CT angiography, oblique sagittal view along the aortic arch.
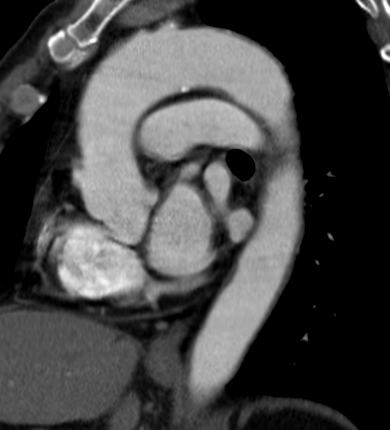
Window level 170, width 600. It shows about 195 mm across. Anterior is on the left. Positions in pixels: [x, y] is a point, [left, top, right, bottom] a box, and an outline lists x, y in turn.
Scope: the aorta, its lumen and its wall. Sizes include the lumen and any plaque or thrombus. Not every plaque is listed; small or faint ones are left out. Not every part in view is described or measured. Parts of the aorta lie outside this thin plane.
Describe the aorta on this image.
Aorta from the ascending part to the descending thoracic part outline [171, 22, 179, 30, 231, 32, 274, 60, 289, 89, 288, 143, 223, 89, 175, 91, 151, 104, 132, 133, 138, 173, 157, 192, 154, 204, 85, 204, 78, 130, 89, 80, 123, 42]: single lumen, without dissection or stenosis; this cut does not show the true width, up to about 33 mm wide on this picture.
Descending thoracic aorta outline [293, 162, 298, 175, 298, 234, 282, 280, 231, 374, 209, 395, 202, 394, 201, 401, 190, 386, 191, 358, 196, 340, 215, 302, 231, 283, 239, 268, 240, 257, 261, 223, 270, 181, 275, 178, 275, 173, 283, 170, 284, 165]: single lumen, without aneurysm or stenosis, greatest width here about 24 mm.